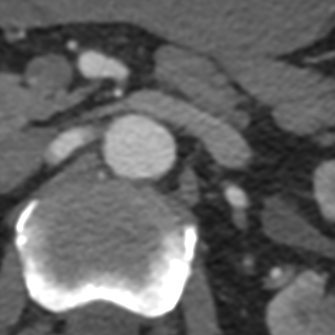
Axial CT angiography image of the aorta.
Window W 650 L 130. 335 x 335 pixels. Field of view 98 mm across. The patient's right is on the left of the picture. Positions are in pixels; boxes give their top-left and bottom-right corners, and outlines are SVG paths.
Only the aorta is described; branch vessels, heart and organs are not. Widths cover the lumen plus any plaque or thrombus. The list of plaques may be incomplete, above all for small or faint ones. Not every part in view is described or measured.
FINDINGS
Aorta x1=106 y1=115 x2=172 y2=176: no aneurysm, dissection or stenosis, 20 x 18 mm. Contrast-filled lumen: about 260 HU.
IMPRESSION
No aneurysm, dissection or stenosis here.